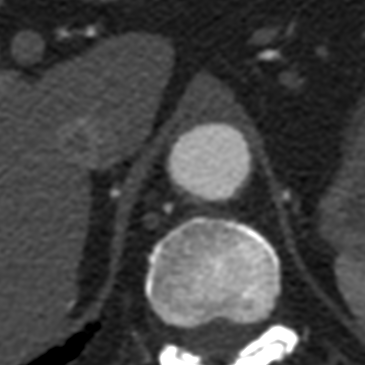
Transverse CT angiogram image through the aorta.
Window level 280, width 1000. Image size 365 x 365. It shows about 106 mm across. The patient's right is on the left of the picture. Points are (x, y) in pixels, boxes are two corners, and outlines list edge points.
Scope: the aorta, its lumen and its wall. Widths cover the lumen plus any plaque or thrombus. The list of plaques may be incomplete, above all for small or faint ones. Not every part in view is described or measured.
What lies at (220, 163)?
Lumen of the aorta.
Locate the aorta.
Outline (204, 126) (228, 126) (244, 142) (246, 171) (228, 196) (197, 194) (174, 177) (174, 147) (188, 133).
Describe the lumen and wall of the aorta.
Lumen: near 430 HU.
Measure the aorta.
About 22 mm across.
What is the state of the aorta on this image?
Single lumen, without aneurysm or stenosis.